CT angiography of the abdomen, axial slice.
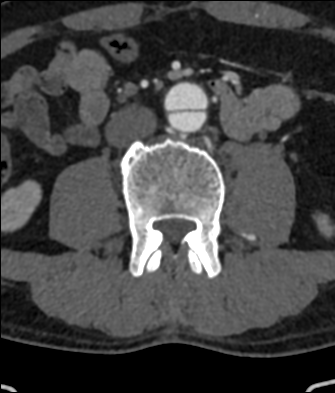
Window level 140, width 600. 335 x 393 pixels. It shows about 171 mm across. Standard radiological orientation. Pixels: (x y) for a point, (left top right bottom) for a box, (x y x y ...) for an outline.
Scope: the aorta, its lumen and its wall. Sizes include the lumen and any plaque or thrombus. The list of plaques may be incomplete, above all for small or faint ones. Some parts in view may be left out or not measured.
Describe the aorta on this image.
[{"segment": "abdominal aorta", "location": "(165 84 206 130)", "finding": "dissected, with a true and a false lumen", "size": "measuring 25 by 21 mm", "true lumen": "(187 121), on the posterior side", "false lumen": "(185 96), along the anterior wall, about 290 HU"}]